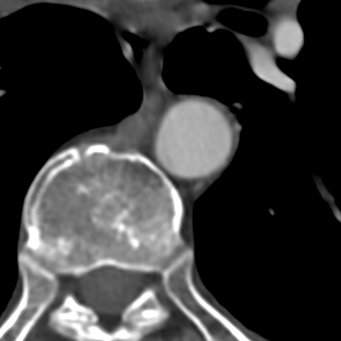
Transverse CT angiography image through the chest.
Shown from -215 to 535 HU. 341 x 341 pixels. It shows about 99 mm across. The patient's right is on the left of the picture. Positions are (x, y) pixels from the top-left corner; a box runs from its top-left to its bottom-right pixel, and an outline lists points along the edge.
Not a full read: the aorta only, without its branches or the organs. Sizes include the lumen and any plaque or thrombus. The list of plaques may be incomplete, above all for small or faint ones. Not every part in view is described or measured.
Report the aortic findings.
Descending aorta outline (184, 102) (210, 106) (229, 130) (229, 149) (224, 158) (206, 174) (194, 177) (173, 172) (159, 158) (163, 121): single lumen, without aneurysm or stenosis, about 21 mm across. Patent lumen: near 300 HU.